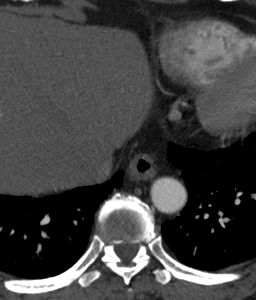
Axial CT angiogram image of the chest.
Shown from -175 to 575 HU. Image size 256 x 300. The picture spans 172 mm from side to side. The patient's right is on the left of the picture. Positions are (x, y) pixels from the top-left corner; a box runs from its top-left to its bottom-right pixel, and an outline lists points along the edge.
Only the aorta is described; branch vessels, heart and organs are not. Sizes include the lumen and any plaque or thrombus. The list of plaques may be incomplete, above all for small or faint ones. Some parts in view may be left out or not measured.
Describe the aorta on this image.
Descending thoracic aorta: outline (162, 179) (170, 179) (177, 182) (184, 191) (184, 200) (174, 210) (162, 210) (154, 202) (154, 185)
- finding: not aneurysmal, dissected or narrowed
- size: 22 x 21 mm